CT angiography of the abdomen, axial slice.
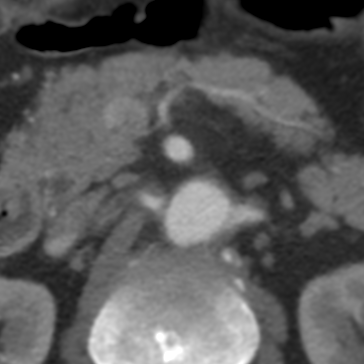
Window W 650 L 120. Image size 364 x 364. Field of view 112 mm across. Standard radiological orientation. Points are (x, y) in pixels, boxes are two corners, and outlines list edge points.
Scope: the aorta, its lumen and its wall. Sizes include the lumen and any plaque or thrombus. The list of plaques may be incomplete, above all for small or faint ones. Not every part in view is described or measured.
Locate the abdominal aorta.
(159, 176)-(244, 250).
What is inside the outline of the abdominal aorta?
Patent lumen: (197, 212). Non-calcified plaque or thrombus: (220, 237), on the left posterior side; (227, 193), along the left anterior wall.
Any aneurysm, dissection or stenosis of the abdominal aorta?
Single lumen, without aneurysm or stenosis.
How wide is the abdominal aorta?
25 x 23 mm.